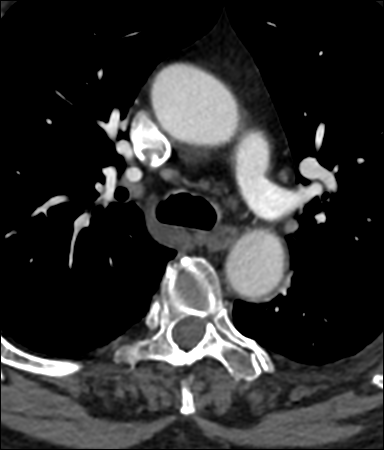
Axial CT angiogram image of the chest.
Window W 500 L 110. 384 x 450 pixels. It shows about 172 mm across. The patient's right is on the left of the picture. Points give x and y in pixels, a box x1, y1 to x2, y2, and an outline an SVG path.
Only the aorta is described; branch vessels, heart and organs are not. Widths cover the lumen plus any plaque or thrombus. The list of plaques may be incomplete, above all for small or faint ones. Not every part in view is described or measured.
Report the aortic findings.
Ascending aorta: x1=153 y1=65 x2=236 y2=143
- finding: single lumen, without aneurysm or stenosis
- size: short axis about 32 mm (oblique cut)
Descending aorta: x1=227 y1=231 x2=282 y2=296
- finding: no aneurysm, dissection or stenosis
- size: 30 x 24 mm
- contrast-filled lumen: about 210 HU